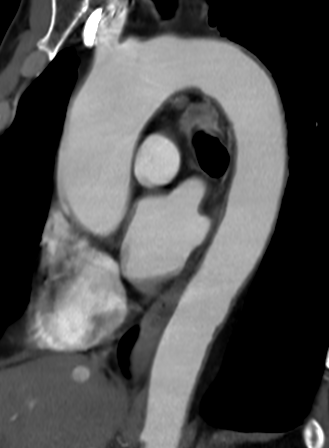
CT angiography, oblique sagittal view along the aortic arch.
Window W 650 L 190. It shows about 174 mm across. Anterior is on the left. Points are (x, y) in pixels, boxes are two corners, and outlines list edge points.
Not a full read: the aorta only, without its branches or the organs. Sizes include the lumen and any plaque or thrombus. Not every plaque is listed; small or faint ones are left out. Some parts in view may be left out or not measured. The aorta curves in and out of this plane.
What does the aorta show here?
Aorta from the ascending part to the descending thoracic part: outline (158, 37) (219, 41) (250, 58) (274, 91) (284, 156) (262, 256) (235, 290) (206, 347) (175, 447) (145, 447) (152, 369) (165, 328) (203, 265) (228, 206) (237, 168) (233, 122) (215, 97) (186, 85) (170, 93) (140, 129) (128, 185) (58, 186) (66, 124) (95, 56)
- finding: mild dilatation in the ascending part and in the arch
- size: up to about 40 mm wide on this picture
- non-calcified plaque or thrombus: (189, 404); outline (218, 323) (222, 325) (216, 332) (214, 341) (208, 346) (207, 344)